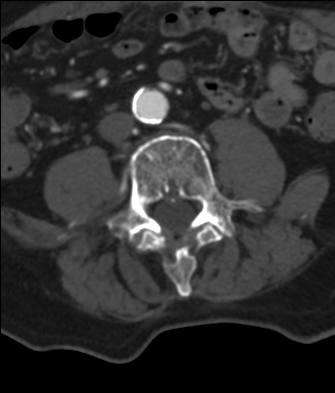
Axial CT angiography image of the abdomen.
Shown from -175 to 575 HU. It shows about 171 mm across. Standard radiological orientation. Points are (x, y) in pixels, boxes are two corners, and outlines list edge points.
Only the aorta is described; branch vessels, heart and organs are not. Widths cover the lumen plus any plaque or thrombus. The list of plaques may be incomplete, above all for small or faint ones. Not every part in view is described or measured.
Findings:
Abdominal aorta outline (146, 86) (157, 89) (168, 104) (168, 110) (161, 122) (147, 123) (134, 114) (136, 93) (140, 88): single lumen, without aneurysm or stenosis, measuring 20 by 17 mm. Patent lumen: outline (152, 89) (160, 92) (168, 106) (163, 117) (148, 117) (139, 109) (139, 101), about 370 HU. Calcified plaque: (153, 121), on the posterior side.
Impression:
No aneurysm, dissection or stenosis here. Aortic wall calcification.